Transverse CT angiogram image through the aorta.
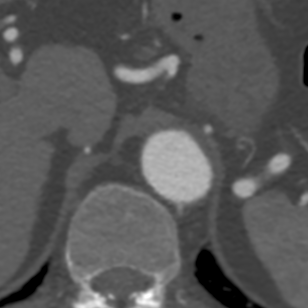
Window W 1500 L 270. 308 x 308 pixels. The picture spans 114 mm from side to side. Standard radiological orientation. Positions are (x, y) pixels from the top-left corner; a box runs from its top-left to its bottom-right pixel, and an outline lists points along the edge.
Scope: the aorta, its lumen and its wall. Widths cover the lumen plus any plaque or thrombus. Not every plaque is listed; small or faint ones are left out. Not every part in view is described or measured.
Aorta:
Aorta (141, 130)-(212, 203): single lumen, without aneurysm or stenosis, short axis about 24 mm (oblique cut). Contrast-filled lumen: about 550 HU.
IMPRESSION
No aneurysm, dissection or stenosis here.